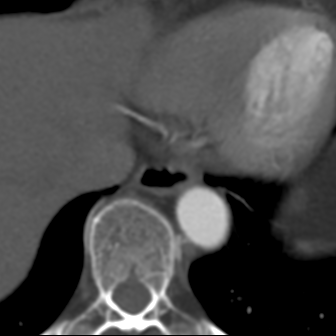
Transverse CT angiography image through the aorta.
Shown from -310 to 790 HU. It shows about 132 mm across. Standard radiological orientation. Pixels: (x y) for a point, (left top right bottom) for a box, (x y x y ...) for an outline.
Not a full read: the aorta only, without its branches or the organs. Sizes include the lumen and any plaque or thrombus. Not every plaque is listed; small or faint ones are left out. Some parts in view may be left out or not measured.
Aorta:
Aorta (177 187 227 246): unremarkable, short axis about 19 mm (oblique cut). Contrast-filled lumen: about 520 HU.
IMPRESSION
Normal aorta here.